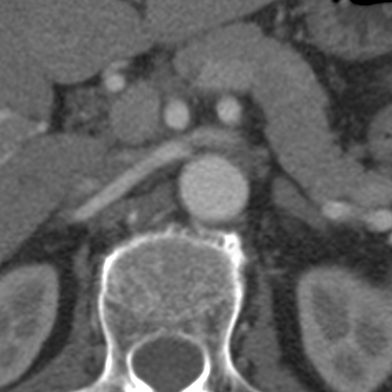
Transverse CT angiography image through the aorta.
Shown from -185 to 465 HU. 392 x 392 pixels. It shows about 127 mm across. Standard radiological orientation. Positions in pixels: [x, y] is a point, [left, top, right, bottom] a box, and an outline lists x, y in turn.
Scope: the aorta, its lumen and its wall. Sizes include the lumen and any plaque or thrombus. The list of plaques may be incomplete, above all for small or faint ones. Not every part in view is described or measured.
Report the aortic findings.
Aorta: [180, 156, 246, 219]
- finding: no aneurysm, dissection or stenosis
- size: about 21 mm across